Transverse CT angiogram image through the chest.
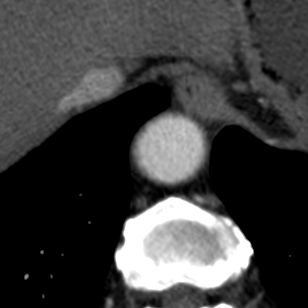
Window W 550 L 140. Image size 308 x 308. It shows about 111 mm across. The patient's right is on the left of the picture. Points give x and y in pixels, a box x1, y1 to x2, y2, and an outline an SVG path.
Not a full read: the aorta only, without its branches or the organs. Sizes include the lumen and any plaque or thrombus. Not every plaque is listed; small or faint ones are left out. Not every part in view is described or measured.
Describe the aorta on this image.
[{"segment": "descending thoracic aorta", "location": "x1=137 y1=118 x2=202 y2=182", "finding": "no aneurysm, dissection or stenosis", "size": "measuring 24 by 23 mm"}]